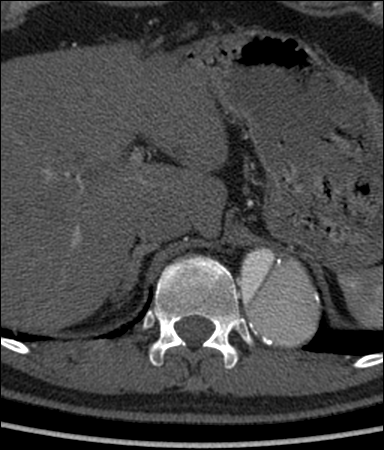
Transverse CT angiogram image through the aorta.
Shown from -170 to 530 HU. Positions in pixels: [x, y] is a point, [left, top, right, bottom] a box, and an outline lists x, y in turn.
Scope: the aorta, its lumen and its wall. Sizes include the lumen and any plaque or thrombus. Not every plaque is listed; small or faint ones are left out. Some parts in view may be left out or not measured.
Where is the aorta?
[240, 248, 318, 347].
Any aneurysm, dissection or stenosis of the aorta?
Dissected, with a true and a false lumen.
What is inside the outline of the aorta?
True lumen: outline [258, 248, 270, 249, 275, 254, 273, 256, 275, 258, 272, 263, 273, 267, 266, 272, 268, 275, 251, 293, 249, 305, 246, 307, 240, 296, 242, 265, 246, 255], on the right anterior side. False lumen: [282, 301], along the left posterior wall, about 190 HU. Wall calcification: [251, 325], along the right posterior wall; [269, 342], along the posterior wall; [279, 261], on the anterior side; [316, 297], on the left side.